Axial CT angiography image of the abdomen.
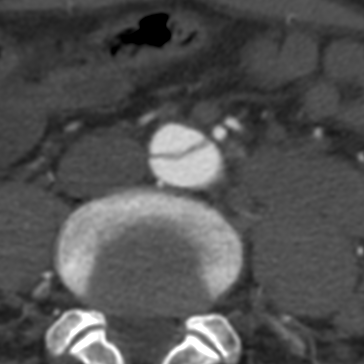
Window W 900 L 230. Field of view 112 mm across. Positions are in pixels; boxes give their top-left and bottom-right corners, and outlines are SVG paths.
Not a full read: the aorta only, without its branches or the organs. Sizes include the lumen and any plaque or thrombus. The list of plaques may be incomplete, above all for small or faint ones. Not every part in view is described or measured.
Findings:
Abdominal aorta x1=149 y1=123 x2=220 y2=187: dissected, with a true and a false lumen, 24 x 19 mm. True lumen: (x=173, y=139), on the right anterior side, near 500 HU. False lumen: outline M206 143L220 154L218 176L207 185L180 187L163 183L153 173L149 163L152 155L180 156Z, along the left posterior wall, near 490 HU.
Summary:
Dissection of the abdominal aorta.